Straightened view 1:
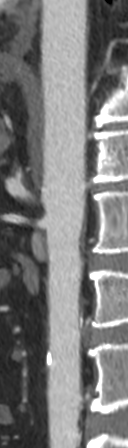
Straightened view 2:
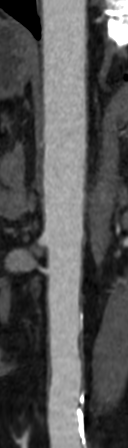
Straightened (curved planar) CT angiography reformats of the aorta in two planes at right angles.
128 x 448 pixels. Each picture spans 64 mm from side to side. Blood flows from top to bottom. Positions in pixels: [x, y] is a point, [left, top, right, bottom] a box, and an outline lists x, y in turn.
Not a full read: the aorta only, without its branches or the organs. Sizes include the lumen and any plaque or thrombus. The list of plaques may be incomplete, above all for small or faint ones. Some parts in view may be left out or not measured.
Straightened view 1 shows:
Aorta from the descending thoracic part to the abdominal part [38, 0, 85, 447]: no aneurysm, dissection or stenosis, greatest width here about 20 mm. Non-calcified wall material: [48, 308]; [80, 241]. Calcified plaque: [49, 359].
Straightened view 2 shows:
Aorta from the descending thoracic part to the abdominal part [39, 0, 88, 447]: not aneurysmal, dissected or narrowed, up to about 20 mm wide on this picture. Non-calcified wall material: [49, 358]; [79, 345]. Calcified plaque: [80, 417].
Summary:
No aneurysm, dissection or stenosis here. Atherosclerosis, with calcified and non-calcified wall material.